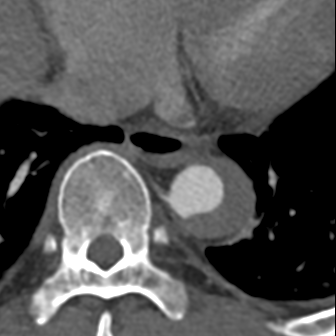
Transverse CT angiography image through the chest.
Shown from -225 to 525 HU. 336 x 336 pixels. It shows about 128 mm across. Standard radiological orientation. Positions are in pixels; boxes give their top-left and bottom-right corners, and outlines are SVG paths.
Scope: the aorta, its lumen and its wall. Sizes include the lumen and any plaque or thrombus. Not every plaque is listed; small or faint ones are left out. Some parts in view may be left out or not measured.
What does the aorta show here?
Descending aorta: x1=169 y1=156 x2=252 y2=238
- finding: non-enhancing thickening of the wall that narrows the lumen
- size: measuring 32 by 30 mm
- patent lumen: outline M190 166L210 168L221 181L222 197L221 202L208 211L181 216L170 205L169 195L174 181Z, along the right anterior wall, taking 40% of the vessel's area
- wall thickening: (x=231, y=211), along the left posterior wall, near 50 HU